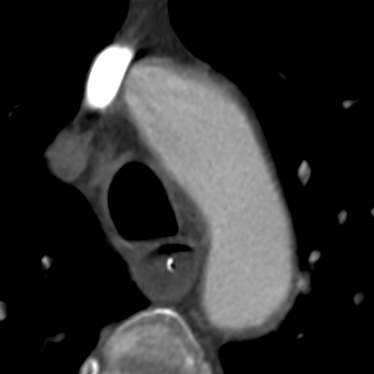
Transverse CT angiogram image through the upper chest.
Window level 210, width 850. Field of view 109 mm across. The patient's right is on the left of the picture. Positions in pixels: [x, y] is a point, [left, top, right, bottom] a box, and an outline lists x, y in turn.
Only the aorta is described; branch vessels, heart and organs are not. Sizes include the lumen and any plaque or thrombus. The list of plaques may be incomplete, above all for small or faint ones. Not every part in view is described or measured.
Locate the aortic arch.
Outline [138, 65, 162, 67, 210, 85, 238, 109, 250, 127, 287, 222, 289, 249, 287, 295, 260, 324, 230, 328, 209, 318, 205, 305, 212, 249, 209, 221, 147, 141, 127, 103, 127, 79].
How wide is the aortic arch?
Cut lengthwise, about 26 mm wide.
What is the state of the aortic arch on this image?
Single lumen, without aneurysm or stenosis.
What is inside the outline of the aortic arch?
Patent lumen: about 320 HU.